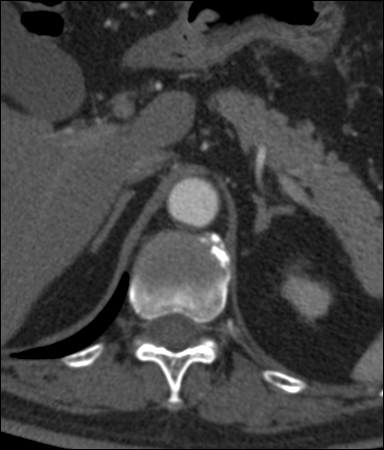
Transverse CT angiogram image through the aorta.
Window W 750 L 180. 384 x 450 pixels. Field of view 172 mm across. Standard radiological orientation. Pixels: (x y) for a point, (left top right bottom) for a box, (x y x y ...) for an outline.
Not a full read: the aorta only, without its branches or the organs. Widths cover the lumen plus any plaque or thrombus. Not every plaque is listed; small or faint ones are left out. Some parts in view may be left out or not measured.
Aorta:
Aorta outline (185 180 203 182 215 194 215 209 212 216 197 227 183 225 171 212 171 194): no aneurysm, dissection or stenosis, 21 x 20 mm.
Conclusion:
No aneurysm, dissection or stenosis here.